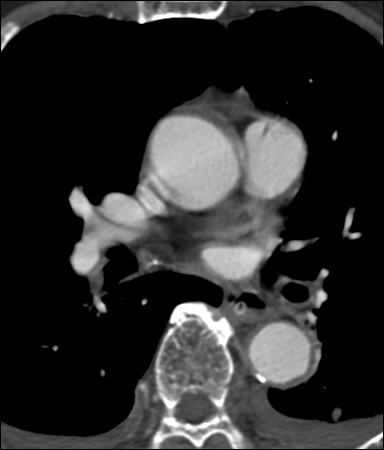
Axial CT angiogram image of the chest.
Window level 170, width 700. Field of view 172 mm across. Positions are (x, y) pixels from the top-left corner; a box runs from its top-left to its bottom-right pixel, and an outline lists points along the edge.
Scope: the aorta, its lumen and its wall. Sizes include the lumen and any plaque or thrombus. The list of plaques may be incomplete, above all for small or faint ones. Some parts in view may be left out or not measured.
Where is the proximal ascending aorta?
Outline (181, 110) (209, 111) (221, 117) (236, 135) (245, 162) (245, 170) (227, 194) (212, 206) (201, 209) (188, 209) (163, 198) (156, 189) (150, 170) (150, 144) (156, 128) (162, 120).
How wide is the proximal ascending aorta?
Diameter about 44 mm.
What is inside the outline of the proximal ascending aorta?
Patent lumen: near 330 HU. Non-calcified wall material: (216, 120), along the left anterior wall.
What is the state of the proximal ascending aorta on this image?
Mild dilatation; no dissection or stenosis.
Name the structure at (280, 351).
Patent lumen of the descending thoracic aorta.
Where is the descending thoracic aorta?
Outline (270, 318) (288, 318) (296, 321) (311, 338) (311, 365) (308, 371) (293, 383) (270, 384) (261, 381) (251, 371) (246, 360) (246, 342) (251, 331) (259, 323).
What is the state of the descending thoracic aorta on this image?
Single lumen, without aneurysm or stenosis.
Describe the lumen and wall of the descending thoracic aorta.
Patent lumen: (280, 351). Wall calcification: (262, 379), on the right posterior side.
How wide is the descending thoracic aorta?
Diameter about 30 mm.